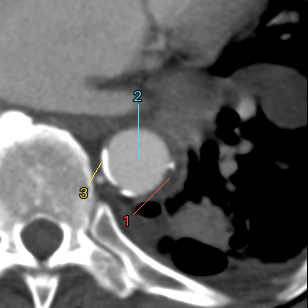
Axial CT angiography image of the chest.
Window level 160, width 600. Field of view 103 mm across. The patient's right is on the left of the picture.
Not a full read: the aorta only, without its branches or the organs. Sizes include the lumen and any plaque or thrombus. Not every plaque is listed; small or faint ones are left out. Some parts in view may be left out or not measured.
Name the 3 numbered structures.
1. Wall thickening in the descending thoracic aorta.
2. Patent lumen of the descending thoracic aorta.
3. Calcified plaque in the descending thoracic aorta.
Non-enhancing wall thickening of the descending thoracic aorta. Aortic wall calcification.